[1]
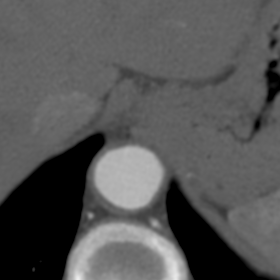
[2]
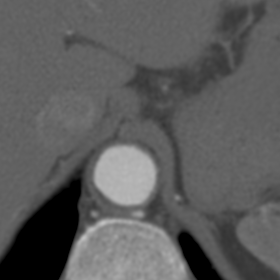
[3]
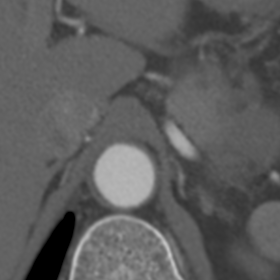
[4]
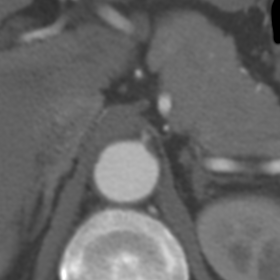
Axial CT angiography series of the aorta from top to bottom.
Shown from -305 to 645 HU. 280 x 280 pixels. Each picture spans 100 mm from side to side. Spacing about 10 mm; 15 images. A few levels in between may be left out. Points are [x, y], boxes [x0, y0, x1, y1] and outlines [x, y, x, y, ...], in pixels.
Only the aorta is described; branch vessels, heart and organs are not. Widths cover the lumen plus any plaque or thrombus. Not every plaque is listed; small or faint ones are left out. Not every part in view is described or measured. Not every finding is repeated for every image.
Image 3. Aorta outline [113, 145, 136, 147, 153, 166, 151, 192, 135, 206, 115, 206, 94, 181, 98, 158]: no aneurysm, dissection or stenosis, 23 x 21 mm.
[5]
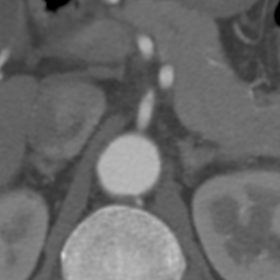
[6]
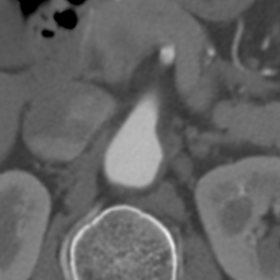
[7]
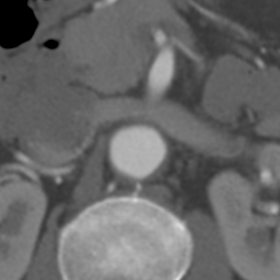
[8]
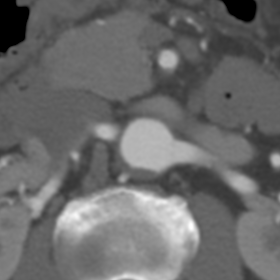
Image 7. Abdominal aorta outline [132, 126, 153, 128, 164, 143, 162, 161, 144, 177, 132, 177, 121, 172, 111, 160, 111, 139, 118, 130]: single lumen, without aneurysm or stenosis, 20 x 19 mm.
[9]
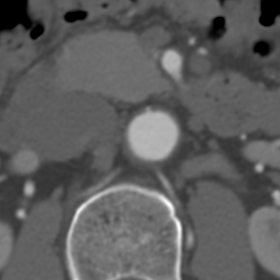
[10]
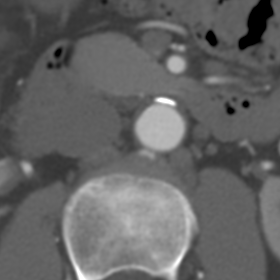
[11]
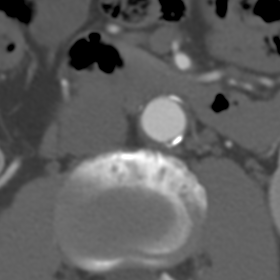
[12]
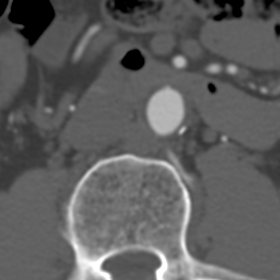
Image 10. Abdominal aorta outline [156, 96, 170, 98, 185, 122, 181, 140, 170, 149, 150, 149, 135, 134, 137, 119]: single lumen, without aneurysm or stenosis, measuring 19 by 17 mm. Calcified plaque: [163, 100], on the anterior side.
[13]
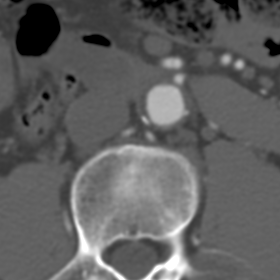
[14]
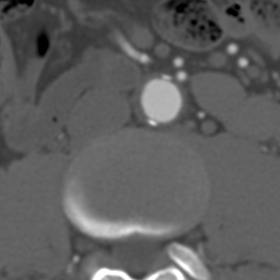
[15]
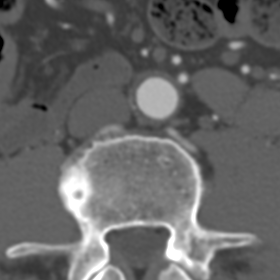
Image 14. Abdominal aorta outline [158, 75, 172, 79, 179, 90, 181, 106, 170, 121, 151, 125, 141, 104, 141, 94, 145, 85]: no aneurysm, dissection or stenosis, 18 x 14 mm.
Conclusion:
No aneurysm, dissection or stenosis on these images. Atherosclerosis, with calcified plaque.